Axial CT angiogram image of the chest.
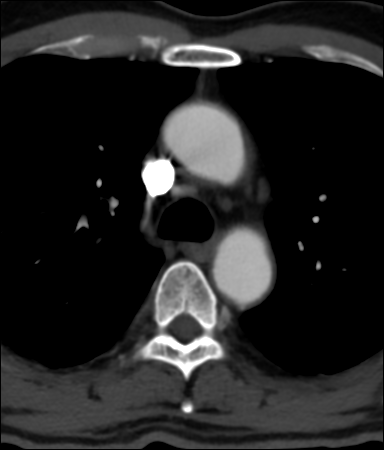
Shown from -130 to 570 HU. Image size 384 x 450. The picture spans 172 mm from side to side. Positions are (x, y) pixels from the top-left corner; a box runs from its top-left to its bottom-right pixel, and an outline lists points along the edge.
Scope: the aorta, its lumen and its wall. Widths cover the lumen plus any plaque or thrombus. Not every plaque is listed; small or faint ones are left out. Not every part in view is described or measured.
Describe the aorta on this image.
Ascending aorta: (165, 107)-(242, 180)
- finding: not aneurysmal, dissected or narrowed
- size: about 28 mm wide, cut at a slant
- lumen: about 330 HU
Descending thoracic aorta: (215, 231)-(269, 302)
- finding: no aneurysm, dissection or stenosis
- size: short axis about 24 mm (oblique cut)
- lumen: about 350 HU